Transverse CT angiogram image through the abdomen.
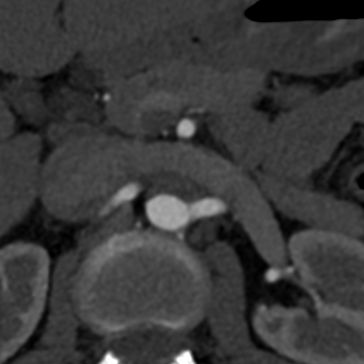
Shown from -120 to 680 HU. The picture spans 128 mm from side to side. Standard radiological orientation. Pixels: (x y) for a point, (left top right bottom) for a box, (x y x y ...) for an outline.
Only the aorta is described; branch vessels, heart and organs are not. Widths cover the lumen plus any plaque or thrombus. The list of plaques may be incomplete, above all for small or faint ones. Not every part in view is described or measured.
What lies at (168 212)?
True lumen of the abdominal aorta.
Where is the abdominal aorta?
(146 175 202 232).
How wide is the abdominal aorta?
20 x 20 mm.
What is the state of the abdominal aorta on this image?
Dissection.
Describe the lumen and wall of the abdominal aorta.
True lumen: outline (158 194 172 194 186 204 201 200 202 208 196 218 179 230 161 230 146 213 147 201), on the posterior side. Non-calcified plaque or thrombus: outline (167 175 188 179 196 187 199 198 186 203 172 193 158 193 147 199 153 183), on the anterior side, about 50 HU.